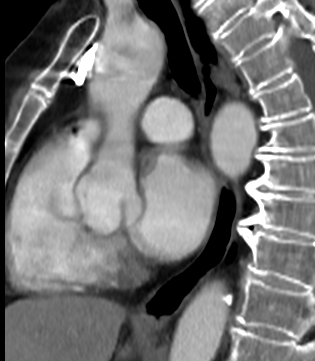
CT angiogram, oblique sagittal view along the aortic arch.
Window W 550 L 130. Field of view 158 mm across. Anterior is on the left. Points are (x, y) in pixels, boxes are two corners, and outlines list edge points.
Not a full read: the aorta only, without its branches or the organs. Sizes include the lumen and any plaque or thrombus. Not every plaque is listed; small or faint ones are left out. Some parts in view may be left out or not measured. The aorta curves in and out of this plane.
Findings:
Aorta from the ascending part to the arch outline (126, 8) (129, 8) (125, 14) (127, 18) (142, 18) (153, 23) (152, 28) (157, 28) (162, 41) (162, 63) (131, 120) (131, 159) (94, 164) (106, 139) (107, 116) (100, 107) (92, 106) (88, 75) (93, 72) (94, 56) (107, 20): single lumen, without aneurysm or stenosis, greatest width here about 32 mm.
Descending aorta outline (230, 103) (240, 103) (247, 108) (254, 121) (257, 134) (252, 146) (250, 161) (246, 168) (234, 177) (222, 171) (215, 163) (210, 139) (216, 116) (225, 105): no aneurysm, dissection or stenosis, greatest width here about 22 mm.
Aorta from the diaphragm to the abdominal part outline (220, 275) (227, 281) (233, 298) (230, 301) (230, 307) (225, 308) (226, 319) (223, 332) (213, 357) (210, 360) (170, 360) (175, 333) (186, 309) (202, 288) (212, 284) (208, 281): single lumen, without aneurysm or stenosis, up to about 22 mm wide on this picture. Non-calcified wall material: outline (218, 276) (227, 281) (225, 284) (229, 286) (228, 289) (224, 290) (219, 283) (210, 282), near 40 HU. Wall calcification: (228, 299).
Summary:
No aneurysm, dissection or stenosis here. Atherosclerosis, with calcified plaque and non-calcified plaque or thrombus.